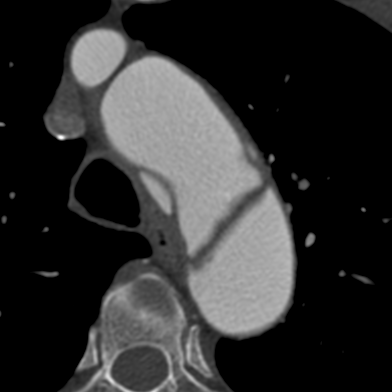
Transverse CT angiography image through the upper chest.
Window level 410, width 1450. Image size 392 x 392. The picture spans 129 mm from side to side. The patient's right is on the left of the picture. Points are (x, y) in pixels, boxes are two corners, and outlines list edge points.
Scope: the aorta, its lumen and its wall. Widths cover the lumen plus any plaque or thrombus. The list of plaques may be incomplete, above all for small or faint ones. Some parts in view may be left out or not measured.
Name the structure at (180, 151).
True lumen of the aortic arch.
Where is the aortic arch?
Outline (106, 54) (125, 54) (133, 60) (160, 56) (174, 62) (209, 93) (256, 150) (262, 177) (286, 215) (294, 255) (288, 305) (267, 328) (233, 336) (216, 330) (200, 313) (187, 286) (187, 255) (177, 223) (145, 189) (136, 168) (108, 144) (100, 99) (87, 86) (87, 77).
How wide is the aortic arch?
Seen along its length, about 35 mm in width.
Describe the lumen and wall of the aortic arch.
True lumen: outline (143, 56) (166, 58) (195, 79) (256, 150) (250, 192) (242, 193) (240, 163) (239, 201) (221, 211) (217, 226) (209, 217) (209, 237) (195, 253) (185, 253) (175, 205) (170, 215) (157, 205) (138, 168) (108, 144) (100, 120) (110, 82). False lumen: outline (267, 187) (280, 201) (274, 209) (286, 215) (280, 240) (294, 255) (284, 262) (294, 269) (282, 270) (292, 281) (290, 299) (267, 328) (225, 334) (193, 300) (195, 277) (228, 225) (238, 224) (248, 203) (253, 213), near 620 HU.
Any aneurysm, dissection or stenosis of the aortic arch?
Partly dissected.